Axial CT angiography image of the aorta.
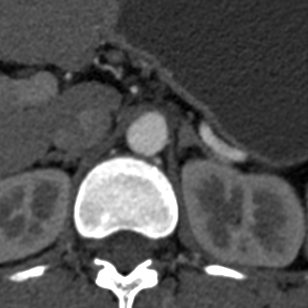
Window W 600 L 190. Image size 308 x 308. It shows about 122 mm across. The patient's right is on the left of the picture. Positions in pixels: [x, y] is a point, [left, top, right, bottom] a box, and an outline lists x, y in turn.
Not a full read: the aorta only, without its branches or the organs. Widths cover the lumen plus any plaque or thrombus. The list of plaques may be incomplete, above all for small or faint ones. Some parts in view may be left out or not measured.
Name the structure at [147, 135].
Patent lumen of the aorta.
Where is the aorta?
Outline [146, 114, 159, 115, 165, 124, 165, 141, 153, 153, 138, 152, 129, 141, 132, 124].
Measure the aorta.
Measuring 17 by 14 mm.
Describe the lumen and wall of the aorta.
Patent lumen: near 280 HU.
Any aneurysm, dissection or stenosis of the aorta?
Normal.